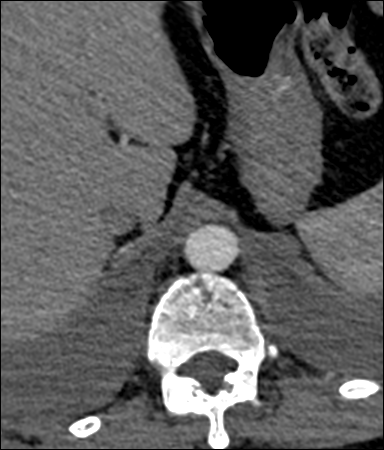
CT angiography of the aorta, axial slice.
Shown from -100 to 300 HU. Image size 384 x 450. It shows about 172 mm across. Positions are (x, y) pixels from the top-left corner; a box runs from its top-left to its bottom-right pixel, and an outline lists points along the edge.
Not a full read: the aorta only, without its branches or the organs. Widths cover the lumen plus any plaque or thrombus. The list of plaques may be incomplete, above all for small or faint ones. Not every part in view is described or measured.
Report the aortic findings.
Aorta: outline (204, 225) (227, 228) (237, 238) (237, 254) (226, 267) (215, 273) (201, 272) (186, 255) (186, 239)
- finding: no aneurysm, dissection or stenosis
- size: about 23 mm across
- patent lumen: about 180 HU